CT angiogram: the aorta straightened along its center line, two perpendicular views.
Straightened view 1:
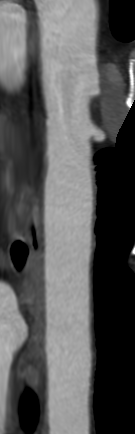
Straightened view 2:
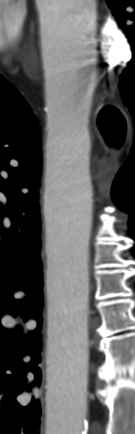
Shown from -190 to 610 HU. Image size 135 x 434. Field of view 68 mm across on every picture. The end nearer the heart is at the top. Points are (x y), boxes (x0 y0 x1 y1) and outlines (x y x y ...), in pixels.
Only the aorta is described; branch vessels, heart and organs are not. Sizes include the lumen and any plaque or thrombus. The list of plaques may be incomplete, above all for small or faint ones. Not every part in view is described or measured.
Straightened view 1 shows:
Aorta from the ascending part to the descending thoracic part (36 0 102 433): not aneurysmal, dissected or narrowed, up to about 28 mm wide on this picture.
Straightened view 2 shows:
Aorta from the ascending part to the descending thoracic part (36 0 97 433): no aneurysm, dissection or stenosis, up to about 28 mm wide on this picture. Wall calcification: (85 423).
Impression:
No aneurysm, dissection or stenosis here. Atherosclerosis, with calcified plaque.